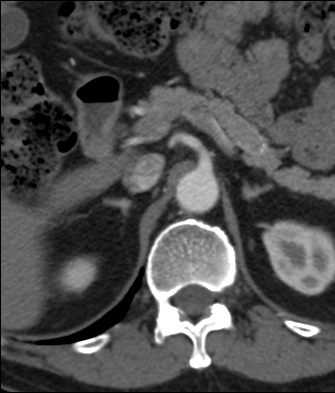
CT angiography of the aorta, axial slice.
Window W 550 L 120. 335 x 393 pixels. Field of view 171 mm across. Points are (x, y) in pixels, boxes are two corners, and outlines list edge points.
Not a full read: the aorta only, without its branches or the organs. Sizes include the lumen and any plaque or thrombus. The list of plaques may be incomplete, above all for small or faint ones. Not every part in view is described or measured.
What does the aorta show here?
Aorta outline (198, 165) (208, 165) (211, 168) (218, 188) (215, 201) (202, 211) (185, 209) (177, 198) (179, 180): no aneurysm, dissection or stenosis, measuring 24 by 21 mm.